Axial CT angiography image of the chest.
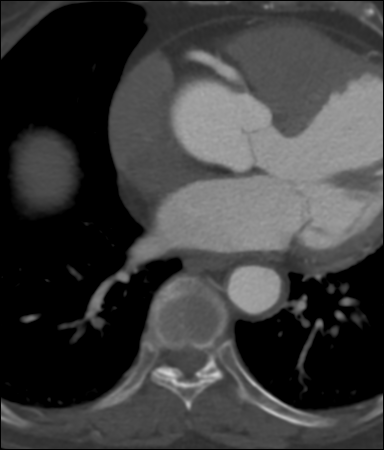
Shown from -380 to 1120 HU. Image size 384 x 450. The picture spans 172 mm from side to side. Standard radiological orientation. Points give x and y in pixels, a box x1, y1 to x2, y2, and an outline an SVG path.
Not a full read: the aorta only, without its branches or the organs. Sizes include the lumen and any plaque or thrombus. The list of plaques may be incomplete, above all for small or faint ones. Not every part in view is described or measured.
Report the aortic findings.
Descending aorta: outline M249 264H267L273 267L284 281V299L281 305L268 315L246 314L228 296L227 286L231 273L237 267Z
- finding: single lumen, without aneurysm or stenosis
- size: 26 x 23 mm